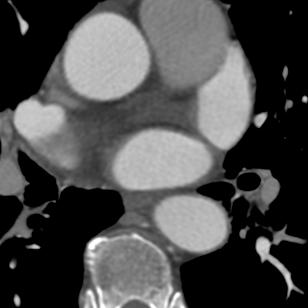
CT angiography of the chest, axial slice.
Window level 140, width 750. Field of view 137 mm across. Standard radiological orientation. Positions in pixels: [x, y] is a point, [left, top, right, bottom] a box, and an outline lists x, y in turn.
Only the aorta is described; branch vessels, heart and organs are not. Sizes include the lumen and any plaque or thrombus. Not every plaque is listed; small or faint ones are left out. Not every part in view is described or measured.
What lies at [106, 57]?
Contrast-filled lumen of the proximal ascending aorta.
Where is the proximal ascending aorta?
[66, 14, 147, 98].
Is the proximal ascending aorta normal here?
Borderline in width, below aneurysm size; no dissection or stenosis.
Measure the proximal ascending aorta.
Diameter about 37 mm.
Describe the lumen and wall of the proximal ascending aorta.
Contrast-filled lumen: about 310 HU.
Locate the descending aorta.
[157, 197, 225, 249].
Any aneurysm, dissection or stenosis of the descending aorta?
No aneurysm, dissection or stenosis.
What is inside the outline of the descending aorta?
Contrast-filled lumen: about 300 HU.
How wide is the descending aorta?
About 23 mm wide, cut at a slant.